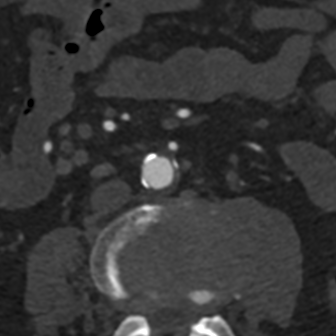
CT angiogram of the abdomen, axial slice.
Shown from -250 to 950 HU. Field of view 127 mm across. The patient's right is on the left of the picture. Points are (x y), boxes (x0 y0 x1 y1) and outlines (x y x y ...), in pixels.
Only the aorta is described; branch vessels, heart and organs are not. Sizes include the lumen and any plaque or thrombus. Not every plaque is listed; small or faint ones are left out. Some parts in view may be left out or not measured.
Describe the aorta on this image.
Abdominal aorta outline (150 153 173 157 178 162 178 173 163 188 146 188 140 182 142 161): not aneurysmal, dissected or narrowed, measuring 16 by 13 mm. Contrast-filled lumen: outline (160 155 171 160 176 174 167 186 149 188 141 171). Wall calcification: (144 182), on the right posterior side; (152 156), along the right anterior wall.